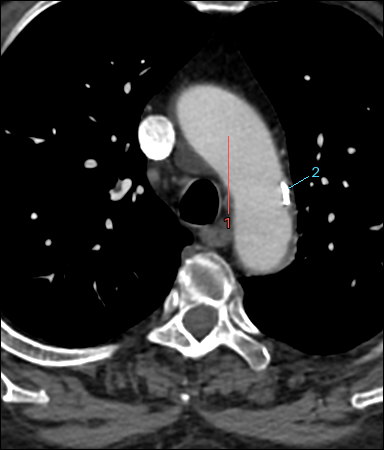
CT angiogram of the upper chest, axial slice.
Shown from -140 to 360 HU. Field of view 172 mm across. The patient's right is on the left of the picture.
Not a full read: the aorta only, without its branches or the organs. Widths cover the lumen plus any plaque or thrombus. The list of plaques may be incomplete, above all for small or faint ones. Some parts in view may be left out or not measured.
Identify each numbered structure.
1. Lumen of the aortic arch.
2. Calcified plaque in the aortic arch.
No aneurysm, dissection or stenosis here. Atherosclerosis, with aortic wall calcification.